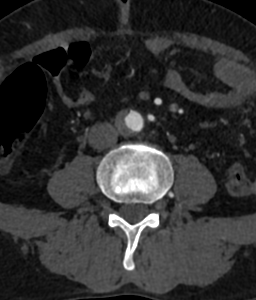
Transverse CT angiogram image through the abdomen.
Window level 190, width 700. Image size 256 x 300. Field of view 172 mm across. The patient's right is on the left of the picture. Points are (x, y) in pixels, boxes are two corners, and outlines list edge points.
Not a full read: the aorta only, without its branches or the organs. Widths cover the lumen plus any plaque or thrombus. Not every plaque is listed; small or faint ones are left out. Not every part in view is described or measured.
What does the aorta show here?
[{"segment": "abdominal aorta", "location": "(115, 108)-(142, 134)", "finding": "dissection", "size": "diameter about 19 mm", "true lumen": "outline (131, 110) (139, 114) (142, 119) (142, 126) (139, 130) (133, 130) (126, 124) (125, 118), along the left wall, about 330 HU", "false lumen": "outline (124, 108) (131, 109) (124, 118) (125, 124) (131, 129) (129, 134) (120, 132) (115, 125) (117, 113), on the right side, about 70 HU"}]